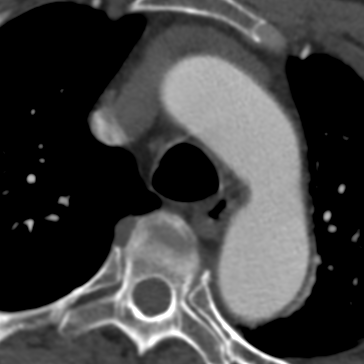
Axial CT angiography image of the upper chest.
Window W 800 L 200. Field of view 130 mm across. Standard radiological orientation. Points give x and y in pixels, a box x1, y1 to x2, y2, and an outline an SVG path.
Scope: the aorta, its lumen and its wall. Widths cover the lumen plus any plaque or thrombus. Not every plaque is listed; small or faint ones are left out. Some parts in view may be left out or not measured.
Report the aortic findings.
Aortic arch outline M189 58H218L233 65L278 107L295 137L298 196L308 260L293 297L268 316L236 313L223 296L221 258L226 236L236 217L251 202L253 191L246 178L167 109L163 99L165 78L180 61Z: not aneurysmal, dissected or narrowed, seen along its length, about 30 mm in width. Contrast-filled lumen: about 330 HU.